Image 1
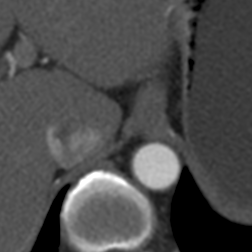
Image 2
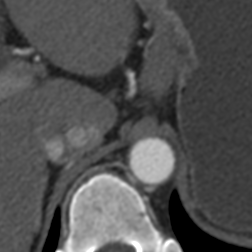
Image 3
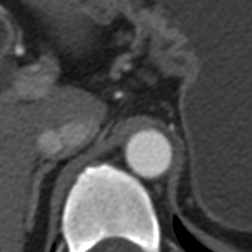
CT angiogram of the aorta, axial stack going downward.
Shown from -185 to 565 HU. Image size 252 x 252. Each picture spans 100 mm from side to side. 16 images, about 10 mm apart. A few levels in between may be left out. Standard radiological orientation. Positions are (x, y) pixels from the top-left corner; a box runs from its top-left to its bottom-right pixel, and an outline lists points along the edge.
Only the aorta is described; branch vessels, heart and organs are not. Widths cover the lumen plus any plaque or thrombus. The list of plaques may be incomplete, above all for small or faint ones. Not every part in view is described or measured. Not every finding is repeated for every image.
Image 3. Aorta (127, 132)-(170, 175): normal, diameter about 18 mm.
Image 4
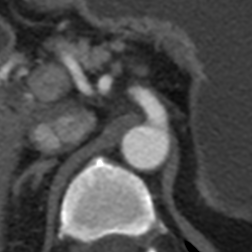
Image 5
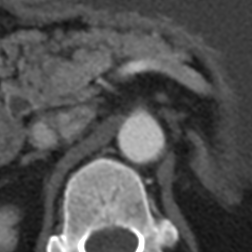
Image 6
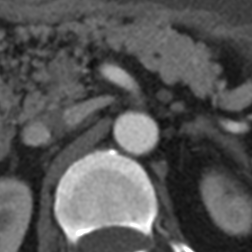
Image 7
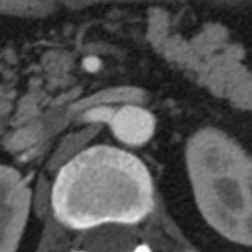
Image 7. Abdominal aorta (107, 107)-(153, 143): unremarkable, short axis about 14 mm (oblique cut).
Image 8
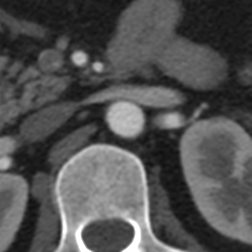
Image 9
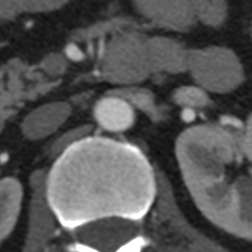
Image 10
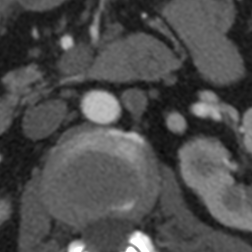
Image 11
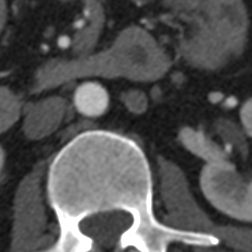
Image 10. Abdominal aorta (83, 91)-(117, 122): normal, measuring 15 by 12 mm.
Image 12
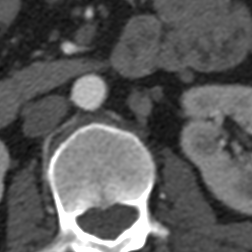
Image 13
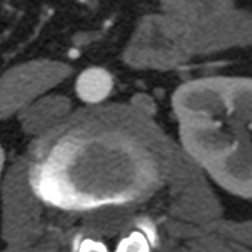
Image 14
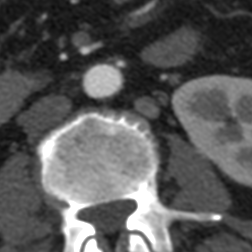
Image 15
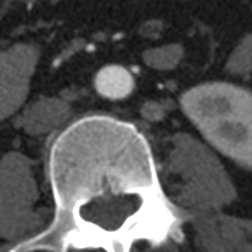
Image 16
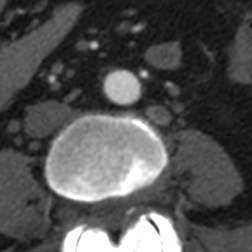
Image 16. Abdominal aorta (105, 71)-(139, 102): unremarkable, about 14 mm across.
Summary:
Normal aorta on these images.